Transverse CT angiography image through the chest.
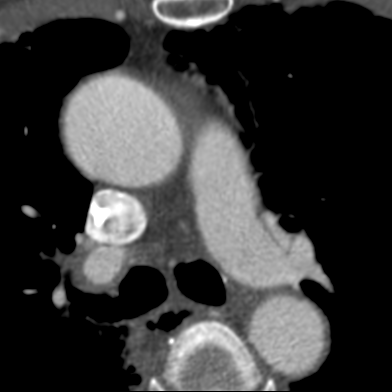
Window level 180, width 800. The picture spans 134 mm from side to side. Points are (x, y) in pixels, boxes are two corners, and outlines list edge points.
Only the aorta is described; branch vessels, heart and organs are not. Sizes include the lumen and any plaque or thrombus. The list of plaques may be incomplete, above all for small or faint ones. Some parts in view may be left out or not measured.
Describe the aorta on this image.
[{"segment": "ascending aorta", "location": "(65, 74)-(181, 185)", "finding": "borderline calibre; not dissected or narrowed", "size": "diameter about 39 mm", "patent lumen": "near 340 HU"},
{"segment": "descending thoracic aorta", "location": "(251, 298)-(321, 371)", "finding": "no aneurysm, dissection or stenosis", "size": "measuring 26 by 23 mm"}]